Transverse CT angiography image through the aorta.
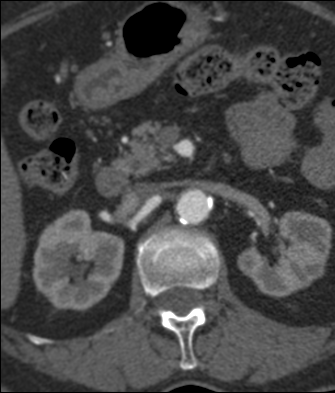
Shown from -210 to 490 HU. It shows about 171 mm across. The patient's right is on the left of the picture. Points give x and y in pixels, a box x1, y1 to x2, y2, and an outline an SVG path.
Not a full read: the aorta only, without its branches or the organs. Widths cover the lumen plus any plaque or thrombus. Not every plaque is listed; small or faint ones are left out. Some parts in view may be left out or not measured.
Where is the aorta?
x1=178 y1=191 x2=214 y2=224.
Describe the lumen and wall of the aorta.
Contrast-filled lumen: outline M190 191H199L206 198V214L196 222H189L178 212L179 201Z, about 300 HU. Calcified plaque: (x=183, y=221), on the right posterior side; (x=210, y=202), on the left side.
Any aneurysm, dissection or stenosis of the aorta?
Not aneurysmal, dissected or narrowed.
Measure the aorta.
About 15 mm wide, cut at a slant.